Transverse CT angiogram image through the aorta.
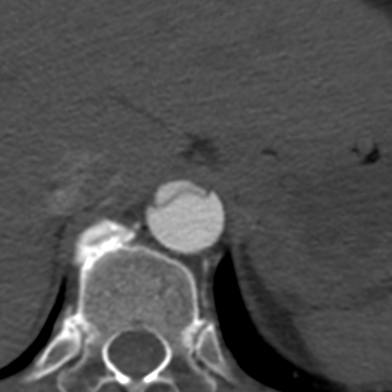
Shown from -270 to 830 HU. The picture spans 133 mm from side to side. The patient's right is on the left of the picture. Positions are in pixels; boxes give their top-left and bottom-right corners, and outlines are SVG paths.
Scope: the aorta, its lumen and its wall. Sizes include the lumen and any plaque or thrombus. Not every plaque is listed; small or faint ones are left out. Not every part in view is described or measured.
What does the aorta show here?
Aorta x1=147 y1=181 x2=223 y2=253: dissection, with two lumens, about 25 mm across. True lumen: (x=167, y=194), along the anterior wall, near 410 HU. False lumen: outline M181 195H194L199 200L214 196L219 205V219L223 221L215 241L193 253L177 251L176 245L163 244L151 232L147 222L148 208H168Z, near 480 HU.